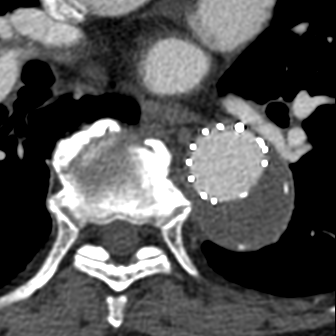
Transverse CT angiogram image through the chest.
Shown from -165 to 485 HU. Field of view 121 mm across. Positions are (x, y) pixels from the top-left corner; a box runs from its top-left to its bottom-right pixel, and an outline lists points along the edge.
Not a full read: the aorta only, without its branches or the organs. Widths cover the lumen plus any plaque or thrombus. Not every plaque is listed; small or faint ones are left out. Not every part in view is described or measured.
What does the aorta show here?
Descending thoracic aorta (187, 125)-(292, 248): dissected segment, measuring 46 by 37 mm. True lumen: outline (226, 125) (232, 126) (234, 137) (247, 130) (259, 146) (262, 158) (257, 182) (236, 199) (219, 201) (215, 195) (208, 197) (194, 189) (194, 176) (189, 169) (196, 139), on the right anterior side. Non-calcified plaque or thrombus: outline (263, 137) (277, 148) (292, 173) (292, 180) (283, 182) (283, 190) (292, 194) (292, 208) (279, 234) (269, 242) (250, 248) (239, 242) (227, 248) (200, 225) (194, 197) (212, 206) (249, 198) (267, 171) (267, 148) (260, 145), along the left posterior wall, about 40 HU. Bright stent struts ring the lumen.